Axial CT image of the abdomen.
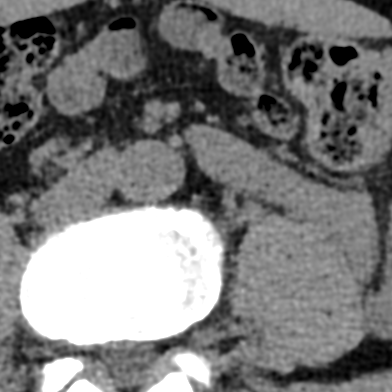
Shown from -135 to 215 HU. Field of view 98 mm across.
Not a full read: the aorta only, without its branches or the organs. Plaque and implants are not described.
The image passes through the abdominal aorta near its bifurcation.
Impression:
Non-contrast CT. No significant aortic disease.